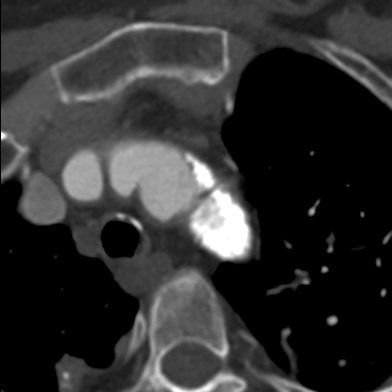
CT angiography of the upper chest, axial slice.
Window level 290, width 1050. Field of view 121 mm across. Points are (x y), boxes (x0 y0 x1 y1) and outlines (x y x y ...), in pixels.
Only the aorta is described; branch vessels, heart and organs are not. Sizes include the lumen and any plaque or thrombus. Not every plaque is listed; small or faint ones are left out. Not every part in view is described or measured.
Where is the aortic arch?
Outline (116 139 168 141 181 150 190 150 208 165 245 211 249 230 247 251 236 257 213 253 179 218 157 220 150 216 135 194 121 197 105 190 94 201 77 201 65 192 61 183 65 161 81 148 103 154).
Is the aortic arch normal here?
Not aneurysmal, dissected or narrowed.
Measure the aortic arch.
Cut lengthwise, about 22 mm wide.
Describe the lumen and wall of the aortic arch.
Lumen: outline (116 139 158 139 184 151 197 187 197 205 190 214 189 225 177 216 171 220 150 216 136 190 129 197 115 194 105 166 103 192 94 201 77 201 63 190 61 170 76 150 95 150 102 161). Wall calcification: (225 200).